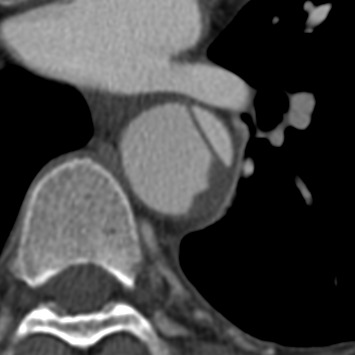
Transverse CT angiography image through the chest.
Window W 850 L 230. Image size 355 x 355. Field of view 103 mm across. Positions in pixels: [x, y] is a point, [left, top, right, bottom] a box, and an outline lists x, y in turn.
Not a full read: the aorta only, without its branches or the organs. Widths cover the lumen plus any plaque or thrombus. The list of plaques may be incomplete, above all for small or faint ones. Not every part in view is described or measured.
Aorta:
Descending thoracic aorta [123, 103, 230, 213]: dissection, diameter about 31 mm. True lumen: outline [194, 108, 206, 110, 225, 129, 230, 138, 230, 157, 226, 160, 219, 157, 205, 136], along the left anterior wall. False lumen: [165, 157], near 280 HU.
Impression:
Dissection of the descending thoracic aorta.